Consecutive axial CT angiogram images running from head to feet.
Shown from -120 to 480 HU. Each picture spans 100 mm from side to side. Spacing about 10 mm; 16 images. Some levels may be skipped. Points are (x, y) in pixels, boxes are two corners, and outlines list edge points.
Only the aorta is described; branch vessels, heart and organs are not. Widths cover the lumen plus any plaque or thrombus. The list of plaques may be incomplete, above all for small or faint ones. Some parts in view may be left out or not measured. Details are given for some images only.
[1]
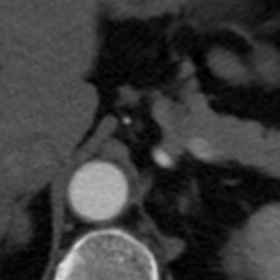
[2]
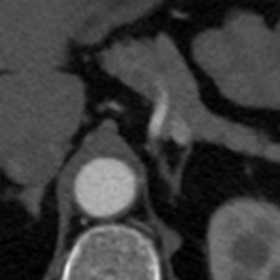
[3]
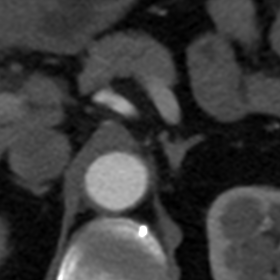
Image 3. Aorta outline (109, 154) (130, 156) (146, 172) (142, 194) (128, 206) (104, 206) (88, 192) (90, 166): not aneurysmal, dissected or narrowed, about 20 mm across.
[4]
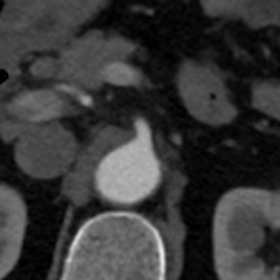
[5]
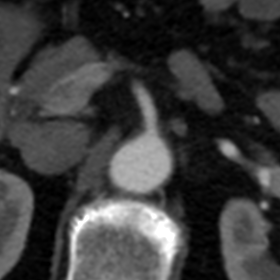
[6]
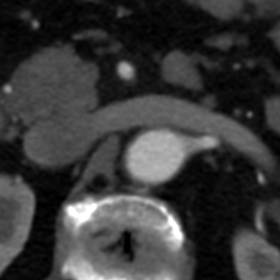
Image 4. Abdominal aorta outline (138, 135) (149, 139) (151, 153) (157, 162) (157, 181) (144, 196) (132, 202) (109, 198) (98, 187) (100, 164) (111, 152): no aneurysm, dissection or stenosis, about 20 mm wide, cut at a slant.
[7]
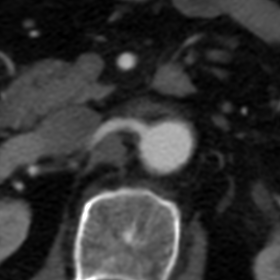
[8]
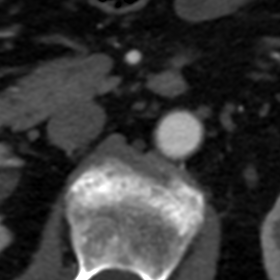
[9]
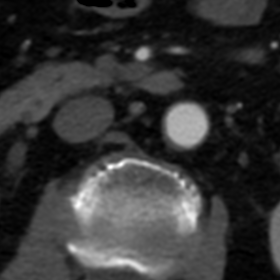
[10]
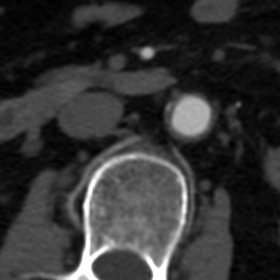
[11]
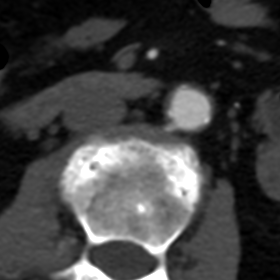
Image 7. Abdominal aorta outline (164, 122) (181, 124) (189, 134) (187, 156) (168, 170) (152, 166) (143, 157) (141, 149) (141, 132): not aneurysmal, dissected or narrowed, diameter about 18 mm.
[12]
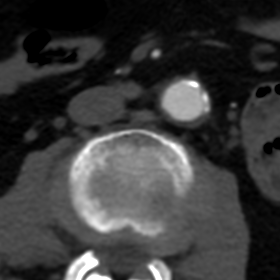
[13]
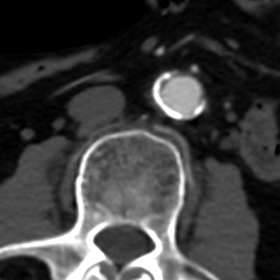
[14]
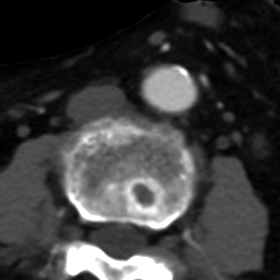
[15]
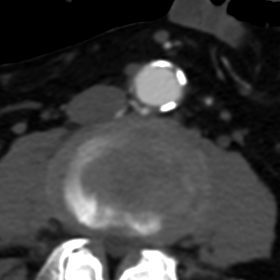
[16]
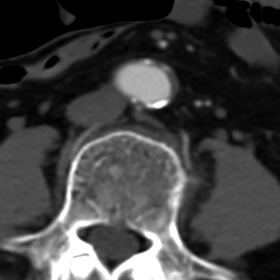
Image 16. Abdominal aorta outline (132, 64) (149, 64) (168, 72) (168, 102) (164, 106) (151, 108) (144, 101) (132, 101) (120, 87) (118, 74): not aneurysmal, dissected or narrowed, short axis about 15 mm (oblique cut). Calcified plaque: (159, 104), on the left posterior side.
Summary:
No aneurysm, dissection or stenosis on these images. Aortic wall calcification.